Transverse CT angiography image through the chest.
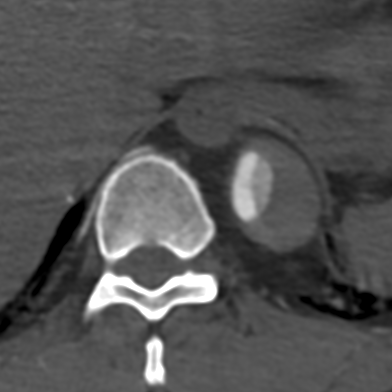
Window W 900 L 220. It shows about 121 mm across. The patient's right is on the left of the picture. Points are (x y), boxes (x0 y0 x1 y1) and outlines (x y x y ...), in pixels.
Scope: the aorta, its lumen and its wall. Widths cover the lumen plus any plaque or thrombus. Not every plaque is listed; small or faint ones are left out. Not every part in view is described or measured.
Findings:
Descending thoracic aorta outline (255 140 273 140 290 148 310 175 319 214 310 237 296 248 277 250 255 239 233 206 233 181 241 154): dissected, with a true and a false lumen, about 25 mm wide, cut at a slant. True lumen: outline (255 140 270 143 273 186 267 205 247 228 233 206 233 181 241 154), along the right anterior wall, near 320 HU. False lumen: outline (274 141 290 148 306 166 319 201 319 214 310 237 290 250 271 248 248 232 272 195 274 160 270 144), along the left posterior wall, near 70 HU.
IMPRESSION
Dissection of the descending thoracic aorta.